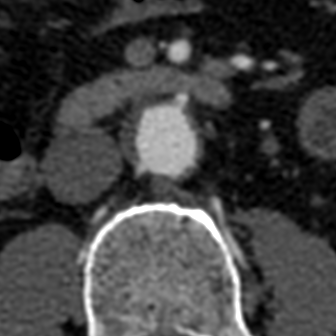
Transverse CT angiography image through the abdomen.
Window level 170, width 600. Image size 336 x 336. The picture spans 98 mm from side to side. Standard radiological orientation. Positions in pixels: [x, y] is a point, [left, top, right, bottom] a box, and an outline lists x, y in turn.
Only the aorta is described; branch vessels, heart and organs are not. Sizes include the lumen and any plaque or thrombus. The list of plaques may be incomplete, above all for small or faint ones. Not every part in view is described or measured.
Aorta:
Abdominal aorta [122, 104, 197, 176]: single lumen, without aneurysm or stenosis, about 22 mm across. Lumen: about 290 HU. Non-calcified plaque or thrombus: outline [138, 112, 143, 115, 135, 136, 135, 154, 131, 155, 122, 146, 122, 132], along the right wall, about 40 HU.
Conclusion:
No aneurysm, dissection or stenosis here. Atherosclerosis, with non-calcified plaque or thrombus.